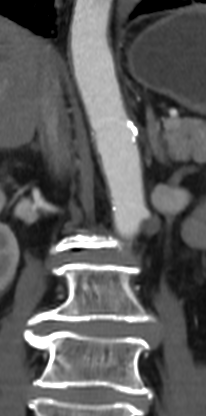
Coronal CT angiography reformat of the abdominal aorta.
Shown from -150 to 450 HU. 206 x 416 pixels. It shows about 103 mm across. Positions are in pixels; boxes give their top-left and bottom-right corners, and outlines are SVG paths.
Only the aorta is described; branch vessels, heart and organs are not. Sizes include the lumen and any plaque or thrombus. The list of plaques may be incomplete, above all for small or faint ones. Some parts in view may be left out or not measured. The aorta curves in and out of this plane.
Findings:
Aorta from the descending thoracic part to the abdominal part outline M74 0H110L105 36L113 43L109 54L121 106L133 125L142 197L141 218L131 234L119 231L115 212L110 211L114 198L107 194L91 146L98 143L88 133L94 128L75 68L67 59Z: single lumen, without aneurysm or stenosis, up to about 20 mm wide on this picture. Non-calcified wall material: (x=71, y=59); (x=108, y=189); (x=109, y=43). Calcified plaque: (x=114, y=208); (x=134, y=130).
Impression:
No aneurysm, dissection or stenosis here. Atherosclerosis, with calcified plaque and non-calcified plaque or thrombus.